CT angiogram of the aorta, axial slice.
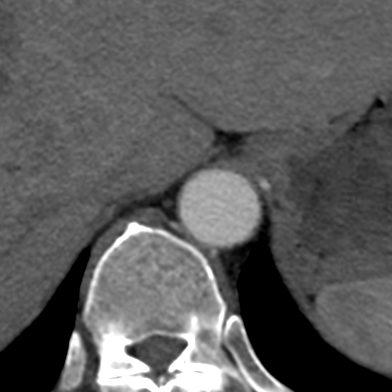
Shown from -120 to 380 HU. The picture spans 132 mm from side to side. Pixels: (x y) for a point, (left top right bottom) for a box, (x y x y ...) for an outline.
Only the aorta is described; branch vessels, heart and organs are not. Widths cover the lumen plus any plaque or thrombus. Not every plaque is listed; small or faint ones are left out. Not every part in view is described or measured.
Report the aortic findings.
Aorta: (182 171 257 243)
- finding: not aneurysmal, dissected or narrowed
- size: measuring 26 by 25 mm